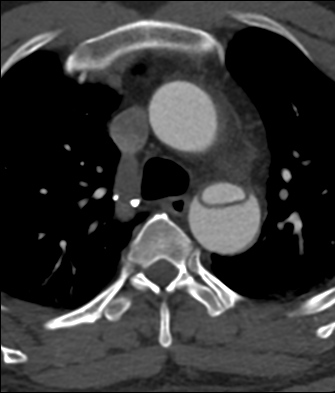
CT angiography of the chest, axial slice.
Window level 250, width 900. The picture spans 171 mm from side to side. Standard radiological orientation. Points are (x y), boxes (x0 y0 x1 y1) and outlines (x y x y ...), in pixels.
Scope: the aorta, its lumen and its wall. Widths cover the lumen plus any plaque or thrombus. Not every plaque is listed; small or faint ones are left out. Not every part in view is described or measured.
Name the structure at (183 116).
Lumen of the ascending aorta.
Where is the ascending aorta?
(149 81 215 150).
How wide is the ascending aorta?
38 x 32 mm.
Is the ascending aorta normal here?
Slightly wide (borderline), with no dissection or stenosis.
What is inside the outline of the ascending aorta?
Lumen: about 370 HU.
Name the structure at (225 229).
False lumen of the descending thoracic aorta.
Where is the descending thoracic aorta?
(190 183 258 252).
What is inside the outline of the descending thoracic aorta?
True lumen: (222 193), along the anterior wall, near 360 HU. False lumen: (225 229), about 340 HU.
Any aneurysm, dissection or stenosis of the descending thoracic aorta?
Dissected, with a true and a false lumen.
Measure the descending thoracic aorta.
36 x 35 mm.
The ascending aorta is spared here and on the rest of the scan: Stanford type B.